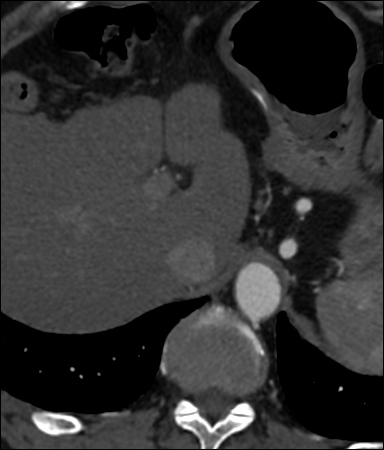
CT angiography of the aorta, axial slice.
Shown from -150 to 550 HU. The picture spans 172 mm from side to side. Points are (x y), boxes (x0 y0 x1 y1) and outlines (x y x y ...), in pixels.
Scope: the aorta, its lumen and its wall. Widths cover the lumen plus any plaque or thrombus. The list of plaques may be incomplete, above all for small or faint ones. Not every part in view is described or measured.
Aorta:
Aorta (237 264 278 317): single lumen, without aneurysm or stenosis, about 19 mm wide, cut at a slant.
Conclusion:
No aneurysm, dissection or stenosis here.